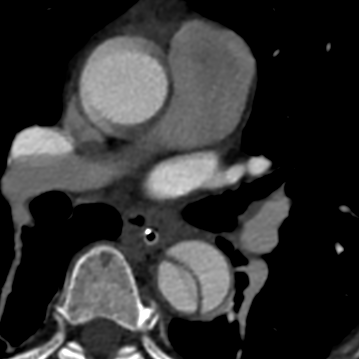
CT angiogram of the chest, axial slice.
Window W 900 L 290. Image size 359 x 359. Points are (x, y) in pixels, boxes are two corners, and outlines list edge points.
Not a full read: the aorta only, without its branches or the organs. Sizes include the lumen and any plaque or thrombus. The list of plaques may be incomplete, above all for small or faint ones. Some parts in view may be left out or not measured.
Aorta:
Proximal ascending aorta (80, 38)-(166, 131): no aneurysm, dissection or stenosis. Patent lumen: about 420 HU.
Descending aorta (158, 240)-(228, 311): dissection. True lumen: outline (163, 261) (173, 266) (183, 266) (192, 274) (196, 289) (193, 311) (174, 308) (160, 291) (158, 266), on the right posterior side, near 390 HU. False lumen: (209, 267), along the left anterior wall, about 390 HU.
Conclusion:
Dissection of the descending aorta. The ascending aorta is spared here and on the rest of the scan: Stanford type B.